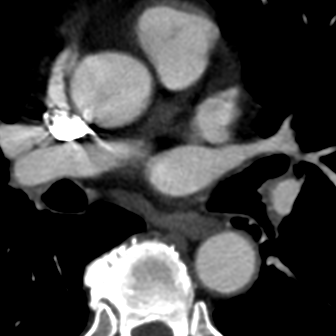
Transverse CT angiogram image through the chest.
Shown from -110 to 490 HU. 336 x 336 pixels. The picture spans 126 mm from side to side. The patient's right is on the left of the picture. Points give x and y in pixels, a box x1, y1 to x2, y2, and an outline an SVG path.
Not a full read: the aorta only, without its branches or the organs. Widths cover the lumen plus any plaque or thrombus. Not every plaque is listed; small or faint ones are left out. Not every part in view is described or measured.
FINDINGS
Ascending aorta outline M101 49H119L136 61L148 75L146 112L135 123L83 121L66 92V73L75 60L81 54Z: no aneurysm, dissection or stenosis, 33 x 28 mm. Contrast-filled lumen: near 300 HU.
Descending thoracic aorta outline M224 233L249 236L260 251V269L255 278L233 291H219L207 285L200 278L197 267L200 248L213 236Z: not aneurysmal, dissected or narrowed, measuring 25 by 22 mm. Non-calcified wall material: outline M246 235L260 251V269L253 279L249 277L254 271V251L245 241Z, along the left wall, about 80 HU.
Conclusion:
No aneurysm, dissection or stenosis here. Atherosclerosis, with non-calcified plaque or thrombus.